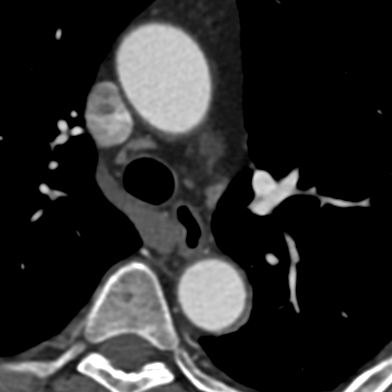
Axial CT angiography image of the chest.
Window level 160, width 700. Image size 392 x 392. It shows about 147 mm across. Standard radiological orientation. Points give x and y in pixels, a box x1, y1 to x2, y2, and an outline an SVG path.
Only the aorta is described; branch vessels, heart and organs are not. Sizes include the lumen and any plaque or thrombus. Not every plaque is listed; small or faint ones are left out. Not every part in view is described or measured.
Findings:
Ascending aorta x1=119 y1=25 x2=209 y2=131: single lumen, without aneurysm or stenosis, short axis about 32 mm (oblique cut).
Descending thoracic aorta x1=179 y1=259 x2=243 y2=330: no aneurysm, dissection or stenosis, about 26 mm across.
Conclusion:
No aneurysm, dissection or stenosis here.